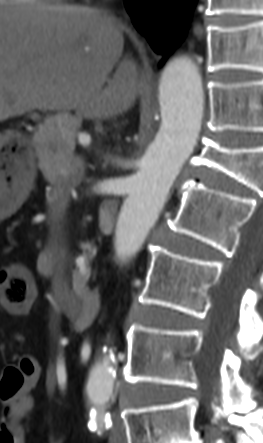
CT angiogram of the abdomen, sagittal view.
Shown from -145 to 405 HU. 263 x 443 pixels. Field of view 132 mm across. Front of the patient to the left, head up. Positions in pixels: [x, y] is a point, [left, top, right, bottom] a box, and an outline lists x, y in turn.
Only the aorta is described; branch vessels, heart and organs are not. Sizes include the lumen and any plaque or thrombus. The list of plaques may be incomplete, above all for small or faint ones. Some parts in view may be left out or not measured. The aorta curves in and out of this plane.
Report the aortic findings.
Aorta from the diaphragm to the abdominal part: outline [175, 57, 196, 60, 199, 70, 203, 113, 198, 140, 173, 181, 173, 194, 165, 211, 149, 230, 149, 236, 145, 238, 148, 241, 139, 247, 133, 261, 121, 261, 115, 253, 118, 215, 137, 162, 157, 123, 154, 115, 160, 105, 158, 86, 161, 75]
- finding: not aneurysmal, dissected or narrowed
- size: up to about 23 mm wide on this picture
Abdominal aorta: [86, 339, 117, 391]
- finding: no aneurysm, dissection or stenosis
- size: only partly in this plane
- contrast-filled lumen: outline [101, 359, 109, 365, 108, 371, 117, 387, 115, 391, 86, 390, 89, 374], about 250 HU
- non-calcified plaque or thrombus: outline [98, 349, 101, 350, 102, 358, 92, 365, 93, 354]; [105, 342]
- wall calcification: [112, 357]; [113, 373]